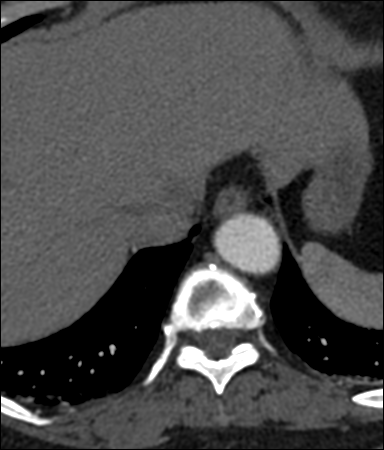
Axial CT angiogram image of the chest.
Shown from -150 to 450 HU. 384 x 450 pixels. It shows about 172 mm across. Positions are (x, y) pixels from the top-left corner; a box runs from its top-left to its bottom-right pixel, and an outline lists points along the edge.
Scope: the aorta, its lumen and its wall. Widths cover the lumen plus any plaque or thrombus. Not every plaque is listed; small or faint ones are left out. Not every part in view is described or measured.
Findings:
Descending thoracic aorta (216, 215)-(278, 272): single lumen, without aneurysm or stenosis, about 24 mm wide, cut at a slant. Contrast-filled lumen: near 260 HU.
Impression:
No aneurysm, dissection or stenosis here.